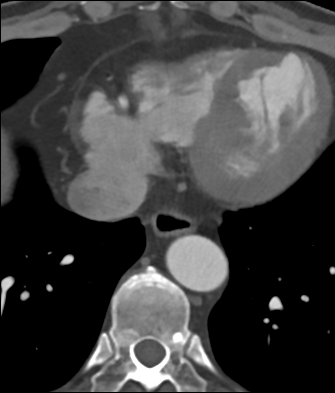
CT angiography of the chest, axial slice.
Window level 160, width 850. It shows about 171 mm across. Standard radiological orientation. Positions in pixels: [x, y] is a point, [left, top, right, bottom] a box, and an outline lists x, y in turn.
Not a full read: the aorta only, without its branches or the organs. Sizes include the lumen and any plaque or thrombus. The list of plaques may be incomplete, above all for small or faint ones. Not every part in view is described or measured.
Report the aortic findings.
Descending thoracic aorta [168, 236, 226, 290]: no aneurysm, dissection or stenosis, short axis about 26 mm (oblique cut). Lumen: near 330 HU.